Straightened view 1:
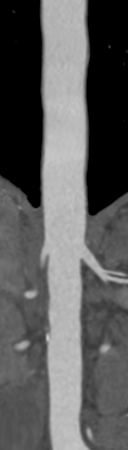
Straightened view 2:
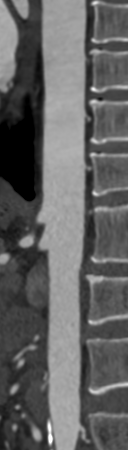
CT angiogram: the aorta straightened along its center line, two perpendicular views.
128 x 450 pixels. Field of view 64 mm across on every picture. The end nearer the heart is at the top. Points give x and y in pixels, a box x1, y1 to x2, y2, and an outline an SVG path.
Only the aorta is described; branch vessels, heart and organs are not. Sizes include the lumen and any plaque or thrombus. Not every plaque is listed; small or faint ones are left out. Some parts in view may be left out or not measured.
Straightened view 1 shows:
Aorta from the descending thoracic part to the abdominal part x1=42 y1=0 x2=87 y2=449: not aneurysmal, dissected or narrowed, greatest width here about 21 mm.
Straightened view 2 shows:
Aorta from the descending thoracic part to the abdominal part x1=38 y1=0 x2=86 y2=449: not aneurysmal, dissected or narrowed, greatest width here about 22 mm. Calcified plaque: (x=50, y=437).
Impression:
No aneurysm, dissection or stenosis here. Atherosclerosis, with calcified plaque.